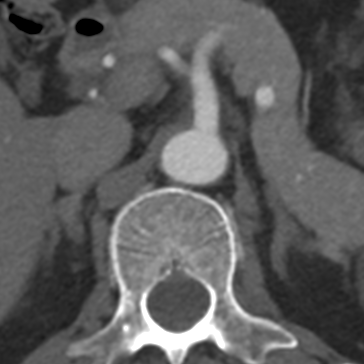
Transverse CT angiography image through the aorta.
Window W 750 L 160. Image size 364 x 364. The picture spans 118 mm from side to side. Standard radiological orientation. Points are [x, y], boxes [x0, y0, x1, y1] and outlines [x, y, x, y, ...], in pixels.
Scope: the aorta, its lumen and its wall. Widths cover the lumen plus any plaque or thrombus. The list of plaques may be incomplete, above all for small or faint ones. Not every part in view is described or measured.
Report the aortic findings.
[{"segment": "aorta", "location": "[162, 120, 225, 183]", "finding": "unremarkable", "size": "about 20 mm across"}]